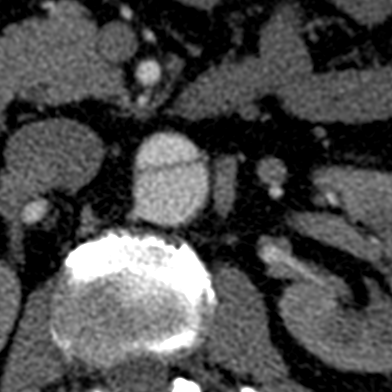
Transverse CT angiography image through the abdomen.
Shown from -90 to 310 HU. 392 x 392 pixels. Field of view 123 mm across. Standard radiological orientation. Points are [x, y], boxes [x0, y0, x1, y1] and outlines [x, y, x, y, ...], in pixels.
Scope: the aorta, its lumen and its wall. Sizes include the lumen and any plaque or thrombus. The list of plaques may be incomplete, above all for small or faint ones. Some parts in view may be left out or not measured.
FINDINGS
Abdominal aorta [134, 133, 206, 224]: dissection, with two lumens, 30 x 23 mm. True lumen: outline [156, 133, 181, 135, 197, 148, 199, 155, 195, 160, 177, 162, 169, 171, 161, 171, 159, 167, 137, 169, 138, 151], along the anterior wall. False lumen: outline [182, 161, 188, 165, 199, 163, 206, 170, 206, 196, 201, 205, 178, 224, 146, 220, 136, 208, 136, 175, 144, 170, 169, 172], on the posterior side, about 170 HU.
Impression:
Dissection of the abdominal aorta.